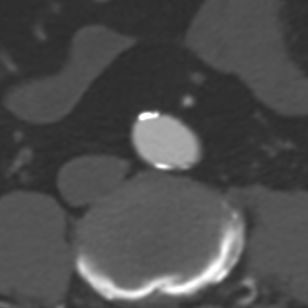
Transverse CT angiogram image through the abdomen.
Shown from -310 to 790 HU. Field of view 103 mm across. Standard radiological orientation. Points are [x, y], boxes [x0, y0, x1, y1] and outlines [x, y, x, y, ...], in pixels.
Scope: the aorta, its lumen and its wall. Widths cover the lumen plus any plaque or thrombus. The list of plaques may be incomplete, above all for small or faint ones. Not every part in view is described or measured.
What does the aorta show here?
Abdominal aorta: [132, 114, 198, 169]
- finding: not aneurysmal, dissected or narrowed
- size: at or near the bifurcation, short axis about 17 mm
- contrast-filled lumen: near 410 HU
- calcified plaque: [143, 116], along the right anterior wall; [161, 166], along the posterior wall